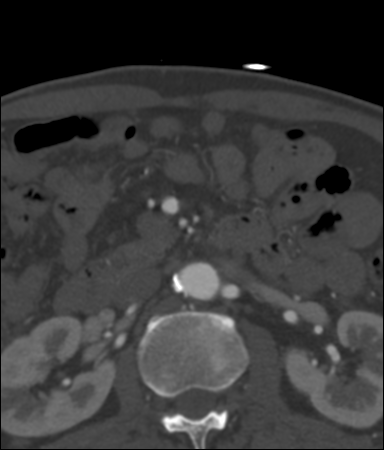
CT angiography of the abdomen, axial slice.
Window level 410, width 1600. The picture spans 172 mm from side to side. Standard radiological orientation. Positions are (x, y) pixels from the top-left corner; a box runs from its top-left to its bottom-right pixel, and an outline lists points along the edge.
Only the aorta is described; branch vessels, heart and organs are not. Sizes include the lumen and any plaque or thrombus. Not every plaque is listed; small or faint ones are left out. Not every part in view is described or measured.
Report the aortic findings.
Abdominal aorta: outline (193, 263) (209, 264) (216, 271) (219, 290) (209, 299) (180, 296) (170, 286) (170, 274)
- finding: single lumen, without aneurysm or stenosis
- size: short axis about 16 mm (oblique cut)
- patent lumen: near 580 HU
- calcified plaque: (179, 287), along the right wall